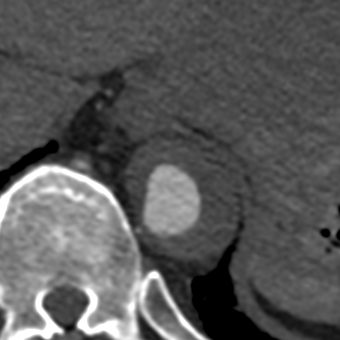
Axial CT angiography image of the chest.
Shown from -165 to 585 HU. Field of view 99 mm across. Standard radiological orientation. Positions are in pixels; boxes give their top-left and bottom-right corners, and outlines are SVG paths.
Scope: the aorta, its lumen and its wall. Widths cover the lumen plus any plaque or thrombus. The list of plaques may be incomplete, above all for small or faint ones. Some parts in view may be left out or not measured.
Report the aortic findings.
Descending aorta: x1=126 y1=144 x2=237 y2=258
- finding: non-enhancing wall thickening beside a narrowed lumen
- size: short axis about 29 mm (oblique cut)
- lumen: (x=172, y=203), taking 30% of the vessel's area
- wall thickening: (x=215, y=214), nearly circumferential, about 50 HU